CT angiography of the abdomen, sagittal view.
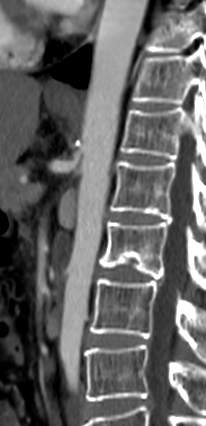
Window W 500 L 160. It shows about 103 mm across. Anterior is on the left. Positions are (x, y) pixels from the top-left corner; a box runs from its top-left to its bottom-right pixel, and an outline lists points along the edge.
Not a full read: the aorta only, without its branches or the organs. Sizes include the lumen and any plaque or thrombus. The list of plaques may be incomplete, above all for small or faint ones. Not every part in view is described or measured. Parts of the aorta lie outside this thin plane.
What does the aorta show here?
Aorta from the descending thoracic part to the abdominal part outline (105, 0) (149, 1) (134, 38) (119, 94) (76, 372) (61, 354) (61, 334) (84, 174) (81, 172) (83, 130): not aneurysmal, dissected or narrowed, up to about 19 mm wide on this picture.